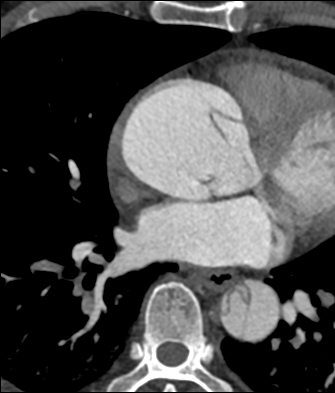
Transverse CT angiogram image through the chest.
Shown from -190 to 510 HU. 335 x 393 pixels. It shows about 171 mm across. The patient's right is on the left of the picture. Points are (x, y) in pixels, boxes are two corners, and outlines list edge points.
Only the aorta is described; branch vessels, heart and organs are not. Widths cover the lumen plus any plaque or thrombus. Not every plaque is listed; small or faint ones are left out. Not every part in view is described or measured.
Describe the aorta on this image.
Proximal ascending aorta (121, 79)-(266, 198): dissection, with two lumens, measuring 72 by 61 mm. True lumen: outline (218, 94) (241, 111) (244, 125) (248, 131) (249, 147) (258, 168) (262, 170) (249, 188) (222, 195) (216, 195) (211, 190) (200, 186) (186, 189) (179, 185) (180, 182) (193, 181) (216, 165) (216, 136) (211, 127) (211, 121) (214, 118) (206, 112) (204, 105) (211, 97), on the left side. False lumen: outline (181, 79) (215, 85) (227, 92) (239, 106) (237, 109) (220, 93) (211, 96) (203, 105) (215, 136) (215, 165) (193, 180) (180, 181) (178, 186) (186, 190) (200, 187) (209, 190) (212, 192) (209, 198) (172, 197) (137, 178) (122, 155) (122, 134) (132, 109) (155, 86), along the right wall, about 350 HU.
Descending aorta (221, 280)-(279, 340): dissection, 31 x 29 mm. True lumen: outline (238, 286) (243, 286) (246, 290) (243, 292) (238, 290) (240, 294) (230, 299) (229, 296), on the right anterior side; (250, 283), on the anterior side. False lumen: (253, 320), near 280 HU.
The ascending aorta is involved: Stanford type A.